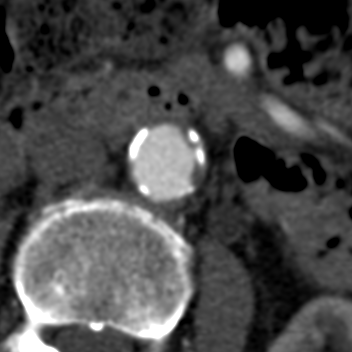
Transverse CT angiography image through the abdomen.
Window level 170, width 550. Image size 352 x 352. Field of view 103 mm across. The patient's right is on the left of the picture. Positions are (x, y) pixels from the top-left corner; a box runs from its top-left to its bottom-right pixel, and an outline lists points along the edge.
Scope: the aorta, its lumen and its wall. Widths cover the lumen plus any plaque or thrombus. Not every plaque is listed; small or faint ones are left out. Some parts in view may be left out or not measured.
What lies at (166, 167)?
Contrast-filled lumen of the abdominal aorta.
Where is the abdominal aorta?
Outline (163, 122) (183, 124) (201, 138) (206, 168) (192, 194) (150, 199) (138, 189) (129, 169) (129, 142) (144, 128).
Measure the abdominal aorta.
About 23 mm across.
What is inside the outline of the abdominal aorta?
Contrast-filled lumen: outline (163, 125) (175, 128) (194, 152) (188, 191) (173, 199) (153, 199) (149, 188) (138, 185) (132, 174) (142, 169) (138, 159) (145, 144) (154, 141) (152, 129). Non-calcified plaque or thrombus: (183, 130), on the left anterior side; (198, 175), on the left posterior side. Calcified plaque: (141, 135), along the right anterior wall; (144, 189), on the right posterior side; (193, 136), along the left wall.
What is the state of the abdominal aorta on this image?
No aneurysm, dissection or stenosis.